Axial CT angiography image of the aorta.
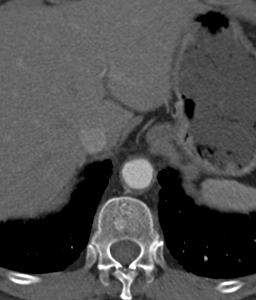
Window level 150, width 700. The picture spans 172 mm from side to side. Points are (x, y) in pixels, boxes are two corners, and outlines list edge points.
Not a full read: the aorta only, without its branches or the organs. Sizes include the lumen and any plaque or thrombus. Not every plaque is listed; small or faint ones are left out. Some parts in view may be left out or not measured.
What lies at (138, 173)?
Lumen of the aorta.
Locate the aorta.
(122, 159)-(152, 188).
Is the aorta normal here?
Single lumen, without aneurysm or stenosis.
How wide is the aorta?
Measuring 21 by 20 mm.
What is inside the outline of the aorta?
Lumen: about 270 HU.